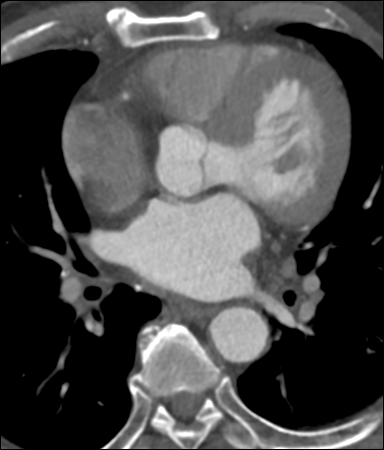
Axial CT angiogram image of the chest.
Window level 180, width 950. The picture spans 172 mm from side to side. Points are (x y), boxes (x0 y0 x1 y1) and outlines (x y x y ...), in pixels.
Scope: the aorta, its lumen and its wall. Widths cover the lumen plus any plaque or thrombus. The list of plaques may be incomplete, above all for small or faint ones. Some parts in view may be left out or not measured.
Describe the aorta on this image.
Descending thoracic aorta: (210 308 266 360)
- finding: no aneurysm, dissection or stenosis
- size: diameter about 25 mm